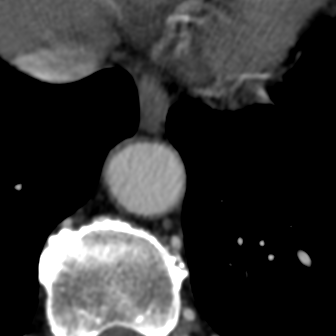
Transverse CT angiogram image through the chest.
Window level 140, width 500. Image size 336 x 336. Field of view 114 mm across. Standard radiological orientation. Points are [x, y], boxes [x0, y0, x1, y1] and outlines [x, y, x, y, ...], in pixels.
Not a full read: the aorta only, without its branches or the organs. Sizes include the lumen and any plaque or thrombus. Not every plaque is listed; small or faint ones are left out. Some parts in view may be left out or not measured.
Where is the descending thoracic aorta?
[109, 143, 181, 213].
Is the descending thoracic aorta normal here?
Not aneurysmal, dissected or narrowed.
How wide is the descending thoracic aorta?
About 25 mm across.
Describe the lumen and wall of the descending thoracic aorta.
Lumen: near 200 HU.